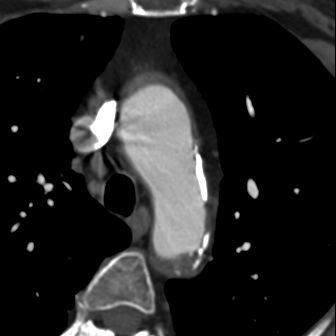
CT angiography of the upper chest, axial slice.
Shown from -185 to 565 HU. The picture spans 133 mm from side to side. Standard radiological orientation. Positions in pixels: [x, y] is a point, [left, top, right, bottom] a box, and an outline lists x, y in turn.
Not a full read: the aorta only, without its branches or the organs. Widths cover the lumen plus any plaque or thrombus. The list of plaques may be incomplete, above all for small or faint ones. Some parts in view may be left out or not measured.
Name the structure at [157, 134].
Contrast-filled lumen of the aortic arch.
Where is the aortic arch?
[119, 74, 209, 273].
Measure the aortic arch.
Cut lengthwise, about 29 mm wide.
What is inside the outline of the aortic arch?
Contrast-filled lumen: near 320 HU. Non-calcified wall material: [142, 81]; [165, 265]; [183, 258]. Wall calcification: [202, 181]; [205, 240].
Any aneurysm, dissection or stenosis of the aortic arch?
No aneurysm, dissection or stenosis.